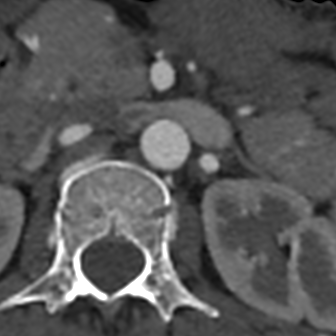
Axial CT angiogram image of the abdomen.
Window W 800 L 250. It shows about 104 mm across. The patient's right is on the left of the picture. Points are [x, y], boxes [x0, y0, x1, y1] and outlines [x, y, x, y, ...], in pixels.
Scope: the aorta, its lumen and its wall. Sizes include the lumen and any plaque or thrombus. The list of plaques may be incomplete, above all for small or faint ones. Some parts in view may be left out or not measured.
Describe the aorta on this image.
Abdominal aorta: outline [160, 120, 177, 124, 186, 135, 186, 154, 173, 167, 156, 165, 142, 147, 146, 130]
- finding: single lumen, without aneurysm or stenosis
- size: diameter about 14 mm
- lumen: near 370 HU